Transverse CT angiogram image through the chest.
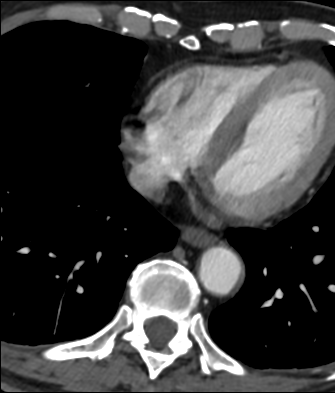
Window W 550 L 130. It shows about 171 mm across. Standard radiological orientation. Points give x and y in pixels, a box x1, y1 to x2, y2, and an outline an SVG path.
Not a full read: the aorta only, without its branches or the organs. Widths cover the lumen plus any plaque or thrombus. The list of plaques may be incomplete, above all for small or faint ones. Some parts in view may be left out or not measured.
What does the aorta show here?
Descending thoracic aorta x1=198 y1=248 x2=243 y2=295: single lumen, without aneurysm or stenosis, measuring 25 by 24 mm. Lumen: outline M216 248L228 250L239 262L240 269L235 282L227 292L208 289L200 278L204 255Z. Non-calcified plaque or thrombus: (x=237, y=285), on the left posterior side.